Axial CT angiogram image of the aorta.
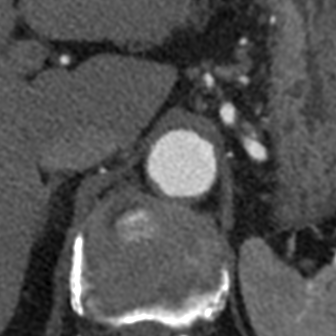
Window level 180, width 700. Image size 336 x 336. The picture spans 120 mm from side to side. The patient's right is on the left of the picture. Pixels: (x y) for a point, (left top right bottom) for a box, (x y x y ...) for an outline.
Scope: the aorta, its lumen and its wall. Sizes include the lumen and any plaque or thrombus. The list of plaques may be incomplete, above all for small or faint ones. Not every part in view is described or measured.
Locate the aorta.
(150 132 215 195).
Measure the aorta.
Diameter about 23 mm.
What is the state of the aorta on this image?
Single lumen, without aneurysm or stenosis.
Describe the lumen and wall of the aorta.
Contrast-filled lumen: about 360 HU.